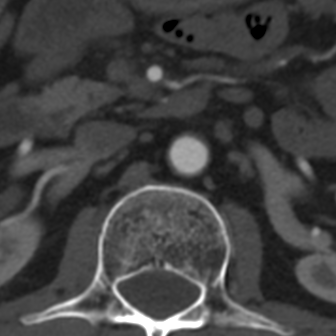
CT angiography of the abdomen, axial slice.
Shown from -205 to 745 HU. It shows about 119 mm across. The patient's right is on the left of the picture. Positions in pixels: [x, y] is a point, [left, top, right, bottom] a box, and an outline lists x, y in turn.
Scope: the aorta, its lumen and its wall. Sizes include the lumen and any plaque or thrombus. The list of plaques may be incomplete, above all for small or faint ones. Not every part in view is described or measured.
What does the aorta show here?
Abdominal aorta: outline [180, 136, 193, 136, 207, 146, 207, 163, 193, 175, 180, 173, 170, 162, 170, 148]
- finding: no aneurysm, dissection or stenosis
- size: measuring 14 by 14 mm